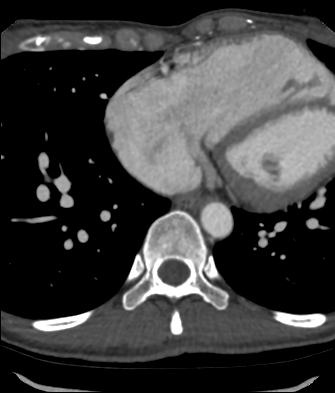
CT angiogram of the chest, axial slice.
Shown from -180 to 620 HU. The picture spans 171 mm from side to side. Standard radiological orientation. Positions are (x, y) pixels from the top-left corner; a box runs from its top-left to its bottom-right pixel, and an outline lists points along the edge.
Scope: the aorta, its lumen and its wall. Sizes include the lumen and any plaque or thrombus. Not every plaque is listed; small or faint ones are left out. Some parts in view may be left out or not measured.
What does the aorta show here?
Descending thoracic aorta outline (210, 203) (223, 204) (230, 213) (231, 228) (223, 236) (212, 236) (203, 227) (202, 211): unremarkable, 18 x 15 mm.